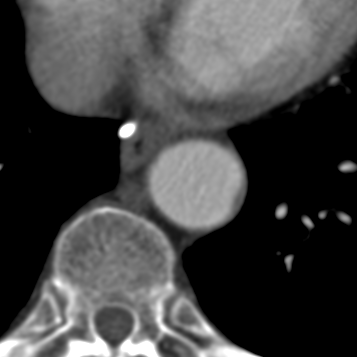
CT angiography of the chest, axial slice.
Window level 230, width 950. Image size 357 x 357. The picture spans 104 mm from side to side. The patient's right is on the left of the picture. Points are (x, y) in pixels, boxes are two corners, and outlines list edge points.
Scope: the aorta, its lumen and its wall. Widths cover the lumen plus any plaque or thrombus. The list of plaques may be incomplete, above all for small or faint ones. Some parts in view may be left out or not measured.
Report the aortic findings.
Descending aorta outline (193, 137) (226, 146) (236, 156) (245, 179) (236, 211) (226, 221) (203, 230) (170, 221) (151, 192) (151, 168) (171, 146): not aneurysmal, dissected or narrowed, diameter about 27 mm.